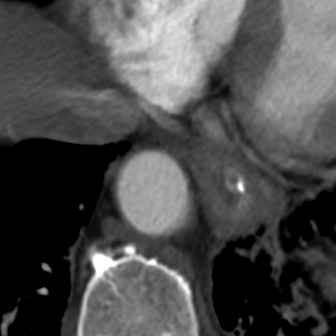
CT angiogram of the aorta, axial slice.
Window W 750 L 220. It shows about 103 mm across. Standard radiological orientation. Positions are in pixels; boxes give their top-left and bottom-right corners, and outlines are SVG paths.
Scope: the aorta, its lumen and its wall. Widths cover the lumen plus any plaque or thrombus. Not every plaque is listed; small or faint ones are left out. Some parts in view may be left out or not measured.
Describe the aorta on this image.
Aorta x1=119 y1=154 x2=186 y2=233: not aneurysmal, dissected or narrowed, 25 x 21 mm.